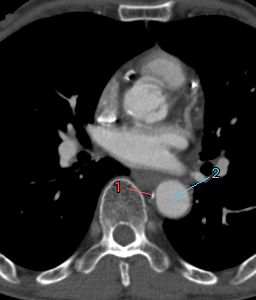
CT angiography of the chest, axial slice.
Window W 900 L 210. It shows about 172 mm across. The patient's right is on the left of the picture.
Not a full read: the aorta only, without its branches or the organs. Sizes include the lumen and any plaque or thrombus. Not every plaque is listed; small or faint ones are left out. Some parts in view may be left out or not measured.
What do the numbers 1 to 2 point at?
1. Wall calcification in the descending thoracic aorta.
2. Patent lumen of the descending thoracic aorta.
No aneurysm, dissection or stenosis here. Atherosclerosis, with aortic wall calcification.